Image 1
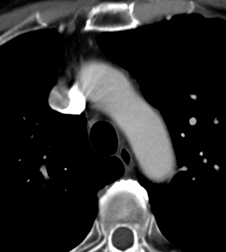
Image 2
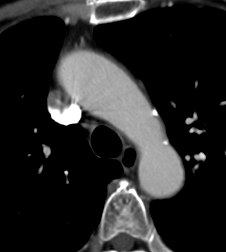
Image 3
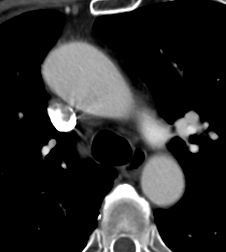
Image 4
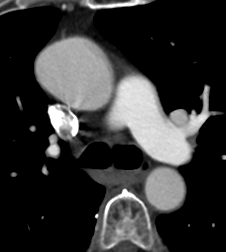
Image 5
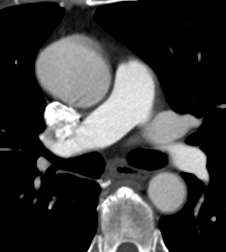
CT angiogram of the aorta, axial stack going downward.
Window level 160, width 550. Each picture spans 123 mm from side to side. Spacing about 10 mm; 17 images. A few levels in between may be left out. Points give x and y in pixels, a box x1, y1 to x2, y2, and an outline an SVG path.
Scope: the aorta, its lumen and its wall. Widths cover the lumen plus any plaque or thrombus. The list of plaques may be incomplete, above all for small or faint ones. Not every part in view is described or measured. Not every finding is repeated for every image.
Image 4. Ascending aorta x1=36 y1=38 x2=111 y2=108: borderline calibre; not dissected or narrowed, short axis about 36 mm (oblique cut). Descending aorta x1=146 y1=168 x2=183 y2=209: single lumen, without aneurysm or stenosis, 23 x 21 mm.
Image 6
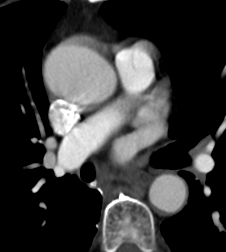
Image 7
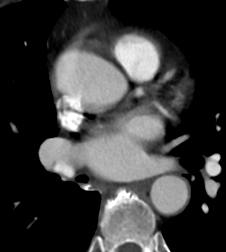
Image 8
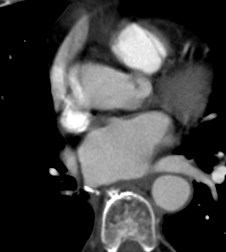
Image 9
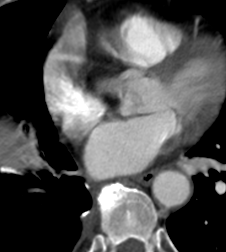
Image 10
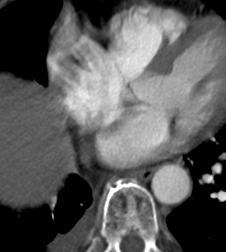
Image 6. Ascending aorta x1=44 y1=39 x2=116 y2=102: no dissection or stenosis seen; the true width is hard to judge on this cut, short axis about 31 mm (oblique cut). Descending aorta x1=150 y1=174 x2=185 y2=214: no aneurysm, dissection or stenosis, measuring 23 by 19 mm. Non-calcified plaque or thrombus: (x=163, y=212), on the right posterior side.
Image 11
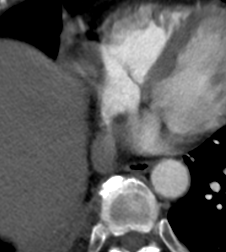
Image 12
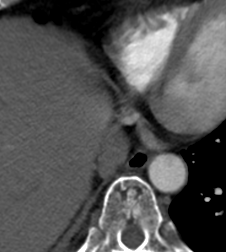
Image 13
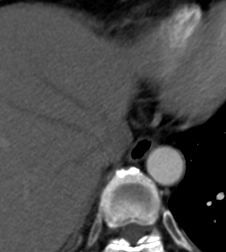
Image 12. Descending aorta x1=150 y1=155 x2=185 y2=191: not aneurysmal, dissected or narrowed, measuring 21 by 20 mm.
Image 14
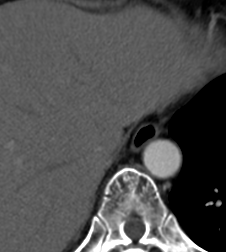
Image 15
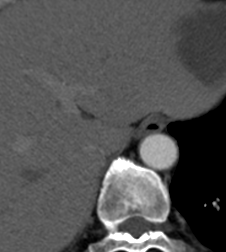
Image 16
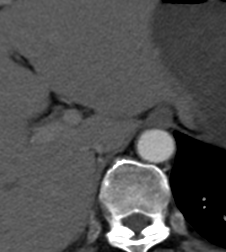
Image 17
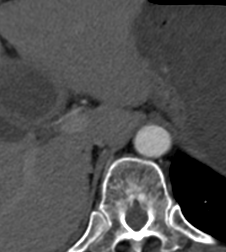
Image 17. Aorta x1=135 y1=125 x2=169 y2=155: no aneurysm, dissection or stenosis, measuring 20 by 17 mm.
Impression:
Borderline calibre of the ascending aorta, seen from images 4 to 5. No dissection or stenosis on these images. Atherosclerosis, with calcified and non-calcified wall material.